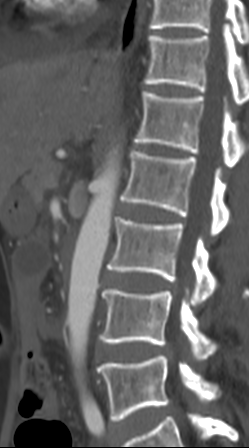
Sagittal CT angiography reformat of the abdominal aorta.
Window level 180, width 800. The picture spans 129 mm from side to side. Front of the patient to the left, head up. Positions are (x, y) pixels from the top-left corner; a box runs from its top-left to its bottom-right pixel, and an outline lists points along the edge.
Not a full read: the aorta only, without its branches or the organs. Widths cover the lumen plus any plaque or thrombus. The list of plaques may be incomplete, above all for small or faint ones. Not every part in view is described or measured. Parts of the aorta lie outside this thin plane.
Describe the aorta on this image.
Abdominal aorta outline (107, 173) (112, 173) (114, 179) (112, 181) (106, 244) (98, 267) (84, 343) (80, 350) (75, 350) (72, 330) (68, 321) (73, 260) (90, 207) (100, 194) (95, 192) (90, 185) (103, 178): normal, greatest width here about 14 mm.